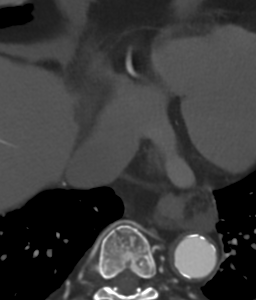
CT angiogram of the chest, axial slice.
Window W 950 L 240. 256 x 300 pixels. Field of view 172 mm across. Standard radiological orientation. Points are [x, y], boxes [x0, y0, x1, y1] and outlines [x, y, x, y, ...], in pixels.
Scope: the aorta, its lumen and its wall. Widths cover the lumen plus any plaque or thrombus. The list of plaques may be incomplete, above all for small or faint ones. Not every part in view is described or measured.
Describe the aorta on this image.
Descending aorta [169, 231, 217, 279]: mildly dilated, 33 x 33 mm. Contrast-filled lumen: outline [195, 238, 209, 244, 210, 249, 216, 255, 216, 262, 213, 269, 207, 275, 200, 278, 192, 277, 183, 270, 179, 266, 177, 260, 174, 259, 174, 252, 178, 244, 183, 239], near 390 HU. Non-calcified wall material: outline [188, 231, 202, 232, 207, 235, 213, 243, 209, 242, 199, 233, 185, 235, 174, 249, 171, 265, 169, 260, 170, 246, 179, 235], along the right anterior wall, near 30 HU. Calcified plaque: [186, 275], along the right posterior wall; [202, 238], along the anterior wall.